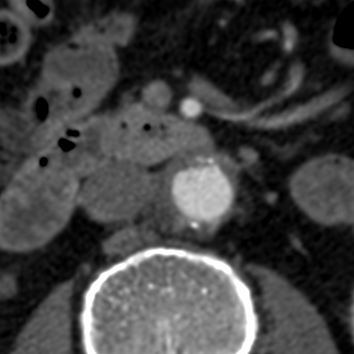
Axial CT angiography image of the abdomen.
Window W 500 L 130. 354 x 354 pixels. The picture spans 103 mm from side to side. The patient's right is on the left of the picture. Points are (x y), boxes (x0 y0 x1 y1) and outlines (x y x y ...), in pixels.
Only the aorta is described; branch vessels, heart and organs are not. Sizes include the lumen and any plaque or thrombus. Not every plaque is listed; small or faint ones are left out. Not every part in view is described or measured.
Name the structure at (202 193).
Patent lumen of the abdominal aorta.
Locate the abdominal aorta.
(164 156 234 228).
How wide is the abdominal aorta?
Diameter about 21 mm.
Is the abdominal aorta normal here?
Thickened wall, lumen only mildly narrowed.
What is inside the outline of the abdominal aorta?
Patent lumen: outline (213 165 230 184 230 206 216 221 201 219 192 226 175 204 173 177 183 169), 65% of the cross-section. Non-calcified wall material: outline (185 156 197 156 199 161 197 166 183 168 172 177 170 191 180 210 177 215 166 207 164 181 171 165), on the right anterior side; (225 170), on the left anterior side.